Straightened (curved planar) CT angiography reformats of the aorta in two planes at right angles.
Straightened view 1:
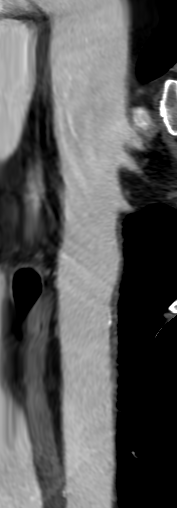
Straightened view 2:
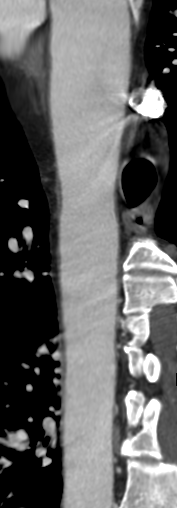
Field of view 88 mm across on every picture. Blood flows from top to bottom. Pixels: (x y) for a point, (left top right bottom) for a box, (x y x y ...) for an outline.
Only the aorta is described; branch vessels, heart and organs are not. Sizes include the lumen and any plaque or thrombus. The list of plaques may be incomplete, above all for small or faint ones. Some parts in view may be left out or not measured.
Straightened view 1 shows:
Aorta from the ascending part to the descending thoracic part outline (35 0 120 0 126 19 124 114 131 126 115 168 123 206 114 223 119 383 110 507 66 507 57 287 65 181 51 74 54 15): mildly dilated in the arch, greatest width here about 38 mm. Non-calcified wall material: outline (112 325 115 327 117 340 114 358 119 371 114 379 118 383 115 387 110 380 109 327); (113 396); outline (116 280 120 283 118 302 115 312 112 313 109 302).
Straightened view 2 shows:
Aorta from the ascending part to the descending thoracic part outline (51 0 125 0 127 3 128 82 112 191 117 228 113 347 118 354 114 361 115 411 111 418 110 507 64 506 65 444 60 427 65 416 58 395 65 387 60 353 64 300 60 267 63 194 50 107): wider than usual in the arch, greatest width here about 38 mm. Non-calcified wall material: (62 393); (63 355).
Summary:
Mild dilatation of the aortic arch. Atherosclerosis, with non-calcified plaque or thrombus.